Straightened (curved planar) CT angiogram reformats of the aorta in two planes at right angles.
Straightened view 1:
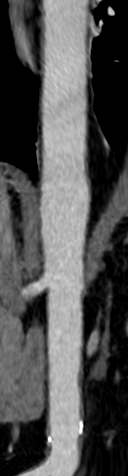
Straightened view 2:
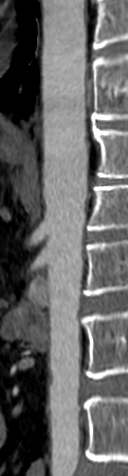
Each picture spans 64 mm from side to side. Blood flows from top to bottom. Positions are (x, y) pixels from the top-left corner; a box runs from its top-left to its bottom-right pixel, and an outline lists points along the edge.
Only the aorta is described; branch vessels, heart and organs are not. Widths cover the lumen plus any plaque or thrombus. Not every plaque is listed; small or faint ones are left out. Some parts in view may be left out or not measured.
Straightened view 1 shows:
Aorta from the descending thoracic part to the abdominal part (41, 0)-(87, 475): not aneurysmal, dissected or narrowed, up to about 22 mm wide on this picture. Calcified plaque: (49, 439); (81, 424).
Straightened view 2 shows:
Aorta from the descending thoracic part to the abdominal part (43, 0)-(86, 475): single lumen, without aneurysm or stenosis, greatest width here about 21 mm.
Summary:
No aneurysm, dissection or stenosis here. Atherosclerosis, with calcified plaque.